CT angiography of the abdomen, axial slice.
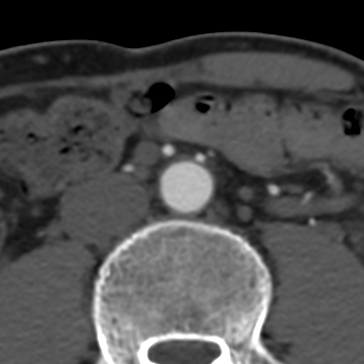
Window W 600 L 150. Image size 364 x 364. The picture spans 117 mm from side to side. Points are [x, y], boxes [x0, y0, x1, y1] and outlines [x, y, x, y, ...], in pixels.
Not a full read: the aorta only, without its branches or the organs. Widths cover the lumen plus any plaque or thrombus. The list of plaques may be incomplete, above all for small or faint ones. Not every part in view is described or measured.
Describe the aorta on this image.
[{"segment": "abdominal aorta", "location": "outline [179, 162, 194, 162, 211, 177, 211, 194, 194, 211, 177, 211, 162, 196, 162, 175]", "finding": "unremarkable", "size": "diameter about 16 mm"}]